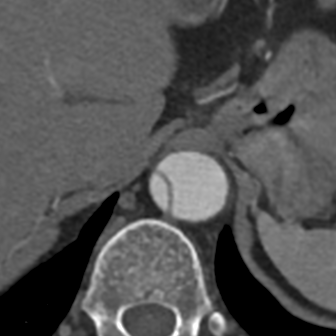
Axial CT angiogram image of the aorta.
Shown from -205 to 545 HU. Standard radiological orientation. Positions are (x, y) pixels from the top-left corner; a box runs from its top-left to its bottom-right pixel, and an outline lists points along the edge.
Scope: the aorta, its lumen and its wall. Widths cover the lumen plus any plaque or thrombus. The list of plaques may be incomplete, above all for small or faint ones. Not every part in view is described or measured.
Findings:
Aorta outline (177, 148) (194, 148) (207, 154) (226, 173) (226, 201) (212, 217) (196, 222) (172, 217) (151, 196) (151, 174) (163, 157): dissected, with a true and a false lumen. True lumen: outline (156, 169) (171, 190) (165, 210) (154, 201) (149, 189) (151, 174), on the right side. False lumen: (198, 186), about 300 HU.
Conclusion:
Dissection of the aorta.